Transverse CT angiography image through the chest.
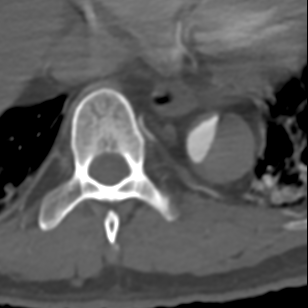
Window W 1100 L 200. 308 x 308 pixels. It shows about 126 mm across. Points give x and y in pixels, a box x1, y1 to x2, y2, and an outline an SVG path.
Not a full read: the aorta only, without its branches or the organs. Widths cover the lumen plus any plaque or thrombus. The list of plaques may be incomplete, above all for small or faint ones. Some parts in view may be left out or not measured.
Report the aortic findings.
Descending thoracic aorta x1=187 y1=109 x2=255 y2=182: dissection, 31 x 28 mm. True lumen: outline M212 109L223 110L215 124L214 137L204 157L192 164L187 151L188 129L204 112Z, on the right anterior side. False lumen: (x=231, y=153), along the left posterior wall, near 80 HU.